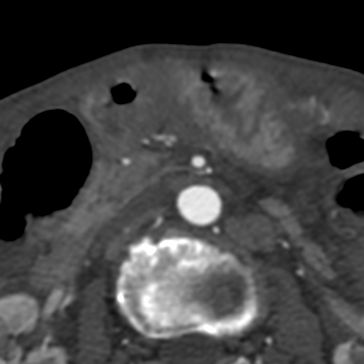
Axial CT angiography image of the abdomen.
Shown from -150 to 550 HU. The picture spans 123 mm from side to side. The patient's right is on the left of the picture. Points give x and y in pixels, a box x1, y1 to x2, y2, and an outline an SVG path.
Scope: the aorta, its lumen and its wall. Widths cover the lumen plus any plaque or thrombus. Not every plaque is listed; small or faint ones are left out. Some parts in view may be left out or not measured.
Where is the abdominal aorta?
x1=179 y1=187 x2=218 y2=222.
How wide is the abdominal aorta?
Measuring 14 by 12 mm.
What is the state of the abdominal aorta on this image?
Not aneurysmal, dissected or narrowed.
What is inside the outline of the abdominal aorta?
Contrast-filled lumen: about 480 HU.